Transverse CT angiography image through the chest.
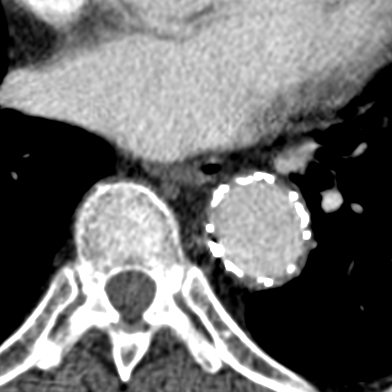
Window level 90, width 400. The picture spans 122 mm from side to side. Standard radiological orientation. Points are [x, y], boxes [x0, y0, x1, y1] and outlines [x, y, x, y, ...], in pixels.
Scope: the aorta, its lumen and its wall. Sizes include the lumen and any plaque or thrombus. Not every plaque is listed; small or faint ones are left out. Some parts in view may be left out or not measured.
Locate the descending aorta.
Outline [253, 183, 273, 183, 279, 187, 292, 202, 292, 211, 299, 222, 301, 244, 297, 256, 284, 265, 279, 277, 238, 266, 216, 233, 214, 209, 236, 187].
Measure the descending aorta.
30 x 26 mm.
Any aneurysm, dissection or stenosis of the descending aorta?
No aneurysm, dissection or stenosis.
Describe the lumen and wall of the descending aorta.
Contrast-filled lumen: near 180 HU. A ring of very dense spots lines the wall, from a stent or heavy calcification.